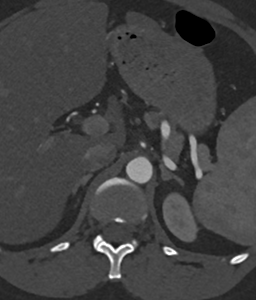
Axial CT angiography image of the abdomen.
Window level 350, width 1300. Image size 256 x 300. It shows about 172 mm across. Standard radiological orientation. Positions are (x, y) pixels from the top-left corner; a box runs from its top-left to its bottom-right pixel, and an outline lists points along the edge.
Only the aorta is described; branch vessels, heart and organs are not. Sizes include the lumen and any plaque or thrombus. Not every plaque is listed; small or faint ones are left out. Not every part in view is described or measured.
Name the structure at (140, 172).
Patent lumen of the abdominal aorta.
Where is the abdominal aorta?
(127, 158)-(151, 181).
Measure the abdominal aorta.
Measuring 17 by 16 mm.
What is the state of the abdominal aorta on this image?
Normal.
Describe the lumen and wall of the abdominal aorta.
Patent lumen: about 500 HU.